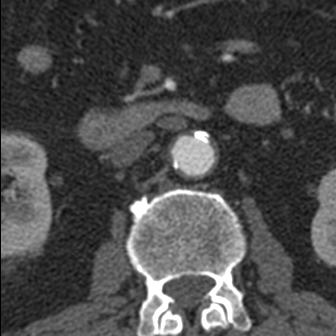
Transverse CT angiography image through the abdomen.
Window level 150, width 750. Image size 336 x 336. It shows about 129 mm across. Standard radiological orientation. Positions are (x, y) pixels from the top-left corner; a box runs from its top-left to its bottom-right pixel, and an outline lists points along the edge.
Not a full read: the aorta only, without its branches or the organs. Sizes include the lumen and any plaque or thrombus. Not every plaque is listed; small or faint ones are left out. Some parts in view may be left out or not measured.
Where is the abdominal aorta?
(174, 129)-(213, 173).
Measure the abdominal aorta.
Measuring 18 by 15 mm.
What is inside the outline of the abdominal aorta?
Contrast-filled lumen: about 330 HU. Calcified plaque: (199, 135), along the anterior wall.
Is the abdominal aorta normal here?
Single lumen, without aneurysm or stenosis.